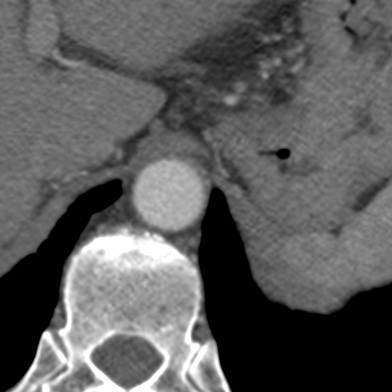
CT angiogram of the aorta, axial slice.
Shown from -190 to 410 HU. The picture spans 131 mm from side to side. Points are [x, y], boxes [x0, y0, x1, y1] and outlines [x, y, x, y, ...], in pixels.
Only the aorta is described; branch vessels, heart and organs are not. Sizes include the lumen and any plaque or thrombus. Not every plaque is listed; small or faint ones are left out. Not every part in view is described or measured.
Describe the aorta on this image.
Aorta outline [162, 151, 178, 151, 190, 157, 203, 176, 199, 212, 181, 228, 150, 224, 134, 202, 134, 189, 144, 163]: no aneurysm, dissection or stenosis, measuring 26 by 23 mm. Non-calcified plaque or thrombus: outline [162, 151, 178, 151, 190, 157, 197, 168, 174, 158, 157, 160, 156, 155], along the anterior wall.